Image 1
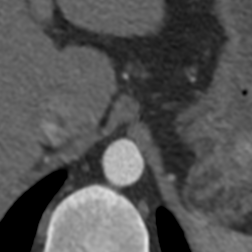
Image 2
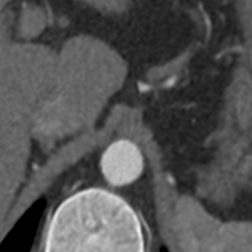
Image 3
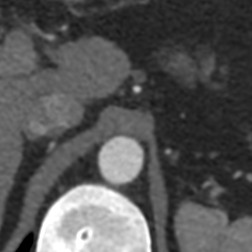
CT angiography of the aorta, axial stack going downward.
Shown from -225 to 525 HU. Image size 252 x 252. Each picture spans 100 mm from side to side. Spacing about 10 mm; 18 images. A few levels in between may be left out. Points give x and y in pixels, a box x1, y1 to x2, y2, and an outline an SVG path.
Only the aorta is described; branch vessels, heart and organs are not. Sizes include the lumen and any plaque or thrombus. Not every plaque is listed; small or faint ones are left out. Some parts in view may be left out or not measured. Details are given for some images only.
Image 3. Aorta outline M114 138L134 140L142 150L140 169L130 181L111 182L101 171L99 153Z: normal, measuring 18 by 17 mm.
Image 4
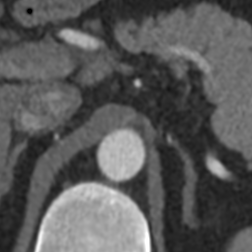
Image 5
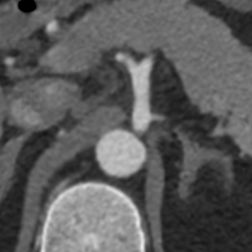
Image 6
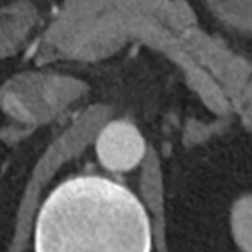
Image 4. Aorta outline M116 129H128L135 133L144 147L142 164L131 176L123 179H111L99 165L101 143Z: normal, diameter about 19 mm.
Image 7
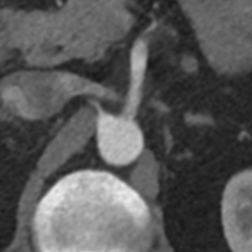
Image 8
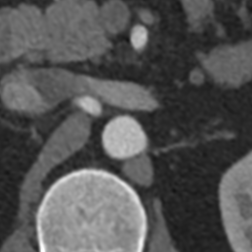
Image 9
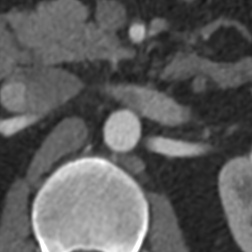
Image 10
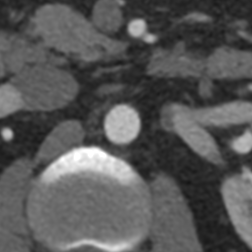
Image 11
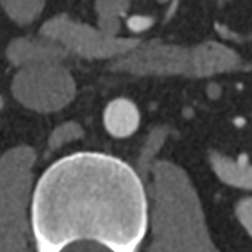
Image 9. Abdominal aorta outline M121 111L131 112L139 123V136L127 150L113 149L106 142V123L113 114Z: normal, measuring 16 by 14 mm.
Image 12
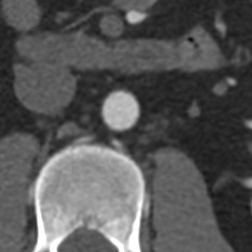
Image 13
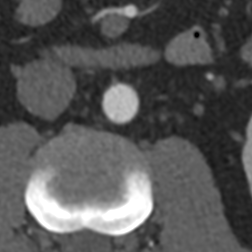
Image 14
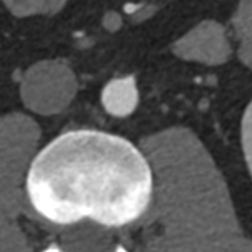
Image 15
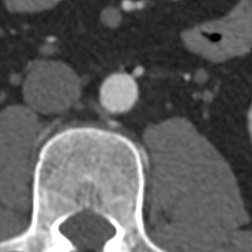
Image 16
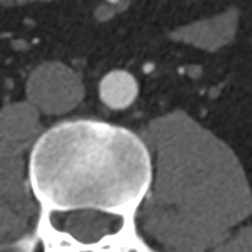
Image 15. Abdominal aorta outline M114 74L128 75L137 89L135 100L125 110H108L101 101L102 86Z: normal, diameter about 15 mm.
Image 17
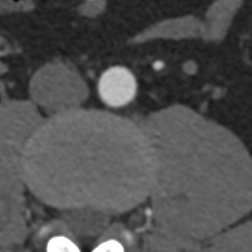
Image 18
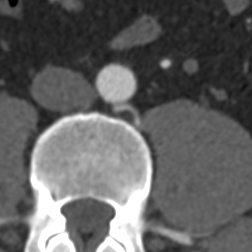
Image 18. Abdominal aorta outline M111 65H120L133 77V91L122 101L106 100L97 87L99 74Z: unremarkable, measuring 15 by 15 mm.
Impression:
Normal aorta on these images.